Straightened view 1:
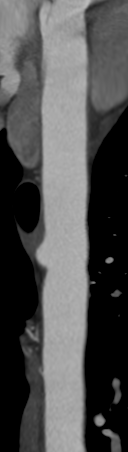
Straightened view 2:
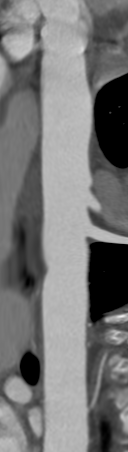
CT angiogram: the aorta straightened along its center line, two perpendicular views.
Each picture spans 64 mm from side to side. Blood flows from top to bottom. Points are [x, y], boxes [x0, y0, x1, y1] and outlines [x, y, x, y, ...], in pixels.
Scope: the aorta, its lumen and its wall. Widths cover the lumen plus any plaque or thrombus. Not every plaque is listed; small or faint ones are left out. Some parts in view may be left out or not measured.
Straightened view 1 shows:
Aorta from the ascending part to the descending thoracic part: outline [39, 0, 80, 0, 84, 5, 84, 36, 87, 49, 85, 107, 87, 292, 85, 337, 81, 357, 83, 451, 45, 451, 46, 399, 42, 356, 44, 338, 42, 294, 46, 269, 36, 259, 36, 249, 43, 241, 45, 234, 41, 177, 43, 166, 41, 115, 43, 49]
- finding: unremarkable
- size: up to about 23 mm wide on this picture
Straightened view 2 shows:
Aorta from the ascending part to the descending thoracic part: outline [41, 0, 84, 0, 90, 16, 83, 17, 92, 101, 87, 160, 99, 210, 89, 208, 87, 215, 100, 232, 85, 238, 85, 451, 43, 448, 42, 292, 48, 267, 42, 229]
- finding: unremarkable
- size: greatest width here about 25 mm
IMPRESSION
Normal aorta here.